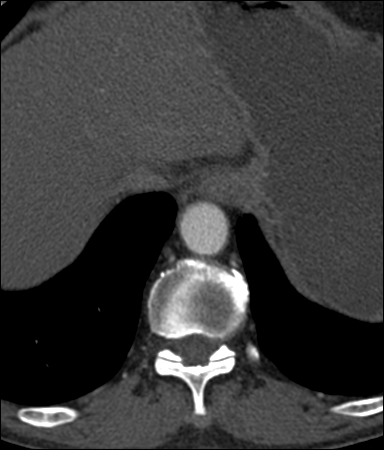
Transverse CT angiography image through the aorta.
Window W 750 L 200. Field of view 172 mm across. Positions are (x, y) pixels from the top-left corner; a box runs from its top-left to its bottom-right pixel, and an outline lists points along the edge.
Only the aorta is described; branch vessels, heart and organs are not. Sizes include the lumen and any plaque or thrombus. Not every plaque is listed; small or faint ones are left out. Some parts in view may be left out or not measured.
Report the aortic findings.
[{"segment": "aorta", "location": "outline (198, 203) (215, 204) (230, 219) (230, 240) (216, 254) (195, 254) (180, 239) (180, 218) (189, 207)", "finding": "single lumen, without aneurysm or stenosis", "size": "measuring 24 by 23 mm", "contrast-filled lumen": "(204, 229), near 300 HU"}]